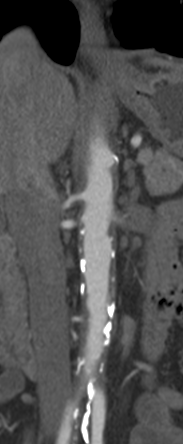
CT angiography of the abdomen, coronal view.
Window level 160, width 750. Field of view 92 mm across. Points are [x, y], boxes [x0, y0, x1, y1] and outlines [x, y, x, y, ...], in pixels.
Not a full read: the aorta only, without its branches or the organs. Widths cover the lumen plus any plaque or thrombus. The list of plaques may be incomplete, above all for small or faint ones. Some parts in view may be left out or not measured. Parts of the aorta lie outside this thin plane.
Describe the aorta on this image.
Abdominal aorta outline [95, 139, 117, 156, 109, 167, 106, 229, 107, 276, 114, 278, 107, 292, 114, 308, 106, 319, 108, 344, 92, 372, 80, 372, 91, 324, 88, 293, 80, 288, 80, 223]: not aneurysmal, dissected or narrowed, cut off-center by this plane. Calcified plaque: [82, 231]; [82, 263]; [82, 287]; [108, 327]; [110, 311]; [115, 158].